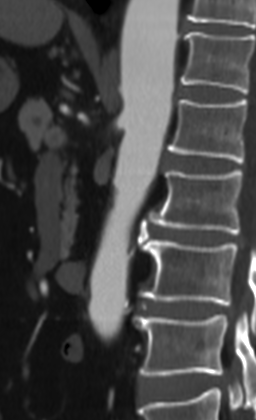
CT angiogram of the abdomen, sagittal view.
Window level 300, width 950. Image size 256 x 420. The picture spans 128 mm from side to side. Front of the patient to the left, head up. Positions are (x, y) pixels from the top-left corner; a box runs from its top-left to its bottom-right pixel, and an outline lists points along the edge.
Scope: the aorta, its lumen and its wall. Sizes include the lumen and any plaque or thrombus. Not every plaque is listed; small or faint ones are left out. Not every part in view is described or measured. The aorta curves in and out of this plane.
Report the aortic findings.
Aorta from the descending thoracic part to the abdominal part outline (129, 0) (179, 0) (173, 108) (158, 169) (131, 225) (127, 312) (117, 333) (102, 337) (88, 316) (87, 292) (107, 215) (114, 203) (112, 178) (123, 136) (118, 131) (123, 103) (120, 87) (116, 86) (120, 81) (120, 38): no aneurysm, dissection or stenosis, greatest width here about 28 mm.